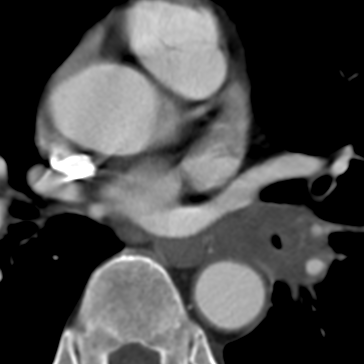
CT angiogram of the chest, axial slice.
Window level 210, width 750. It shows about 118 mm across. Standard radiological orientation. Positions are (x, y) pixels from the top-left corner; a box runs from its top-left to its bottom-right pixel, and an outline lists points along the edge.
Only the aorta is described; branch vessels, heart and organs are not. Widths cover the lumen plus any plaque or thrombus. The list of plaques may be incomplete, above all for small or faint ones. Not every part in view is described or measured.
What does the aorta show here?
[{"segment": "proximal ascending aorta", "location": "(106, 78)", "finding": "no dissection or stenosis seen"},
{"segment": "descending thoracic aorta", "location": "outline (219, 262) (251, 268) (261, 281) (261, 308) (244, 325) (219, 327) (196, 302) (196, 283) (200, 275)", "finding": "not aneurysmal, dissected or narrowed", "size": "measuring 22 by 21 mm"}]